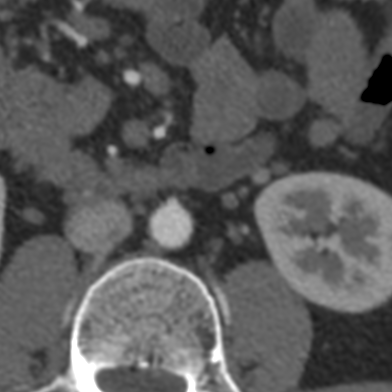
Transverse CT angiogram image through the abdomen.
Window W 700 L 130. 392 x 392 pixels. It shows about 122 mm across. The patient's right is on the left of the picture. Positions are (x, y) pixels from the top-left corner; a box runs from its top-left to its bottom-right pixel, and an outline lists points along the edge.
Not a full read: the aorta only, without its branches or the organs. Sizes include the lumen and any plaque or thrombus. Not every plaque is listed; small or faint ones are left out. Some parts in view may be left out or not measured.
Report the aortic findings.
Abdominal aorta outline (166, 205) (177, 205) (190, 220) (190, 230) (179, 245) (164, 245) (152, 233) (152, 217): unremarkable, measuring 13 by 12 mm.